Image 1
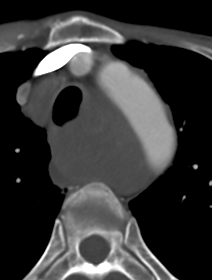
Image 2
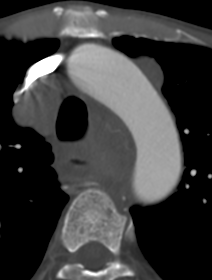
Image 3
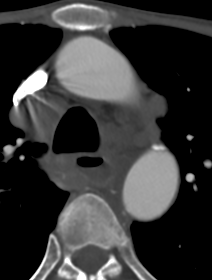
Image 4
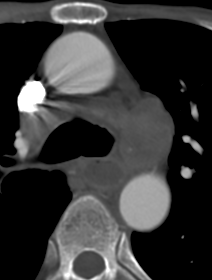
CT angiogram of the aorta, axial stack going downward.
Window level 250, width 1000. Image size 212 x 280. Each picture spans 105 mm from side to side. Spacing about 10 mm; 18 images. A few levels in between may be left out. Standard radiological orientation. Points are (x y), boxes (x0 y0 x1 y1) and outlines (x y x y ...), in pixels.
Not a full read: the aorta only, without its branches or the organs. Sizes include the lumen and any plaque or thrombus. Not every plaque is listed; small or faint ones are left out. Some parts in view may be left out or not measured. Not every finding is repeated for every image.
Image 4. Ascending aorta outline (72 32 86 32 94 35 104 44 113 61 113 74 109 82 96 91 62 92 49 82 46 75 46 58 51 46 59 38): not aneurysmal, dissected or narrowed, 34 x 30 mm. Descending thoracic aorta outline (141 175 157 176 164 181 168 189 168 206 163 218 152 228 146 229 131 226 123 218 119 209 120 194 123 188 132 179): no aneurysm, dissection or stenosis, about 24 mm wide, cut at a slant.
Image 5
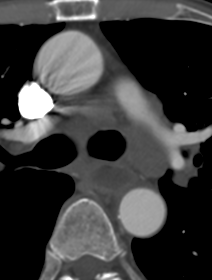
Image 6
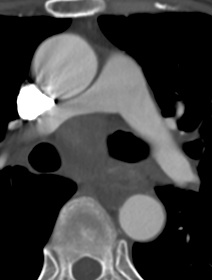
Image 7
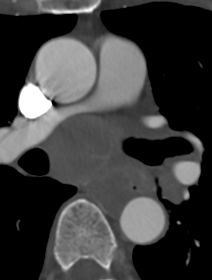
Image 7. Proximal ascending aorta outline (59 38 77 40 87 47 94 57 94 82 80 98 75 100 62 98 35 79 35 62 39 50 46 43): not aneurysmal, dissected or narrowed, 32 x 29 mm. Descending thoracic aorta outline (136 198 152 199 160 203 167 213 167 226 164 232 147 243 131 240 120 226 120 217 124 208): no aneurysm, dissection or stenosis, measuring 24 by 22 mm.
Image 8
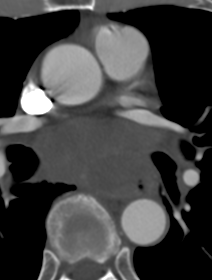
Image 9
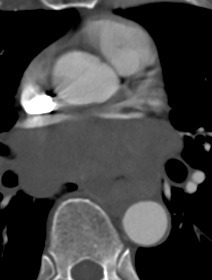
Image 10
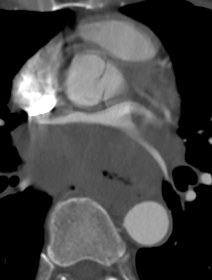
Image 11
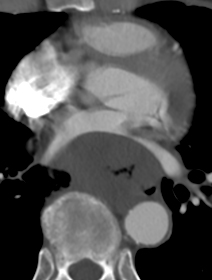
Image 8. Proximal ascending aorta outline (60 44 75 44 83 47 95 58 102 82 92 98 81 103 74 103 43 83 44 57): not aneurysmal, dissected or narrowed, 32 x 27 mm. Descending thoracic aorta outline (139 199 152 200 167 214 167 230 156 244 136 243 123 230 123 211 129 204): not aneurysmal, dissected or narrowed, 24 x 22 mm.
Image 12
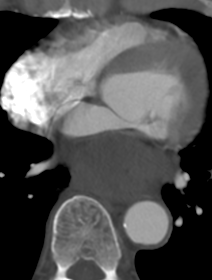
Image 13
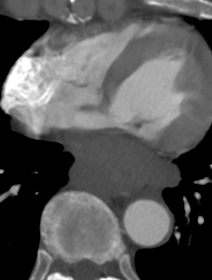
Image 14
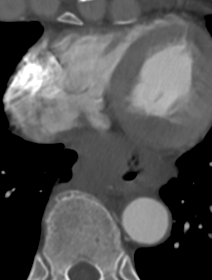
Image 13. Descending thoracic aorta outline (137 200 152 200 171 213 172 232 161 244 142 247 124 227 124 214): single lumen, without aneurysm or stenosis, about 24 mm across.
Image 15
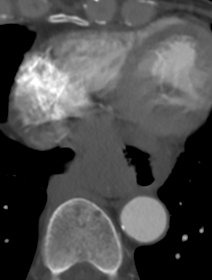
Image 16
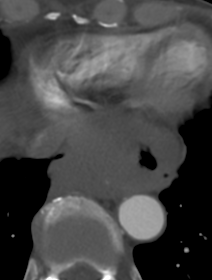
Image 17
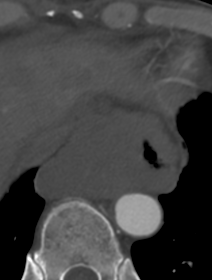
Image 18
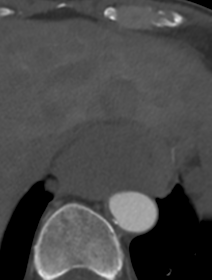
Image 18. Aorta outline (122 192 138 192 145 195 155 205 155 219 141 232 125 235 105 215 105 200 108 196): single lumen, without aneurysm or stenosis, 26 x 21 mm. Non-calcified plaque or thrombus: (108 212), on the right side; (128 233), on the posterior side.
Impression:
No aneurysm, dissection or stenosis on these images. Atherosclerosis, with calcified plaque and non-calcified plaque or thrombus.